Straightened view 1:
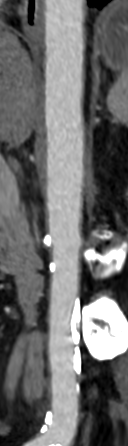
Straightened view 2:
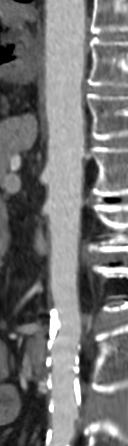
Straightened (curved planar) CT angiography reformats of the aorta in two planes at right angles.
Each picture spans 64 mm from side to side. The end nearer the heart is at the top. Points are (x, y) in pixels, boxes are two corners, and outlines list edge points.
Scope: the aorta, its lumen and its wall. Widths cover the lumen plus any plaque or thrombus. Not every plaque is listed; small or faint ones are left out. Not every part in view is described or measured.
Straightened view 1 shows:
Aorta from the descending thoracic part to the abdominal part: outline (43, 0) (85, 0) (80, 20) (87, 33) (78, 103) (79, 387) (67, 445) (58, 445) (43, 426) (50, 422) (54, 398)
- finding: no aneurysm, dissection or stenosis
- size: up to about 19 mm wide on this picture
- non-calcified plaque or thrombus: (83, 5); (84, 32)
- calcified plaque: (48, 418); (49, 239); (52, 267); (77, 361); (77, 387)
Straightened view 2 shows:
Aorta from the descending thoracic part to the abdominal part: outline (40, 0) (87, 0) (88, 13) (79, 84) (83, 154) (74, 266) (80, 405) (69, 445) (46, 436) (54, 435) (48, 432) (54, 428) (48, 406) (54, 367) (47, 360) (49, 312) (56, 302) (46, 207) (50, 185) (44, 176) (50, 161) (48, 49) (40, 45) (47, 27)
- finding: no aneurysm, dissection or stenosis
- size: up to about 21 mm wide on this picture
- non-calcified plaque or thrombus: (43, 39); (44, 12)
- calcified plaque: (53, 330); (76, 369); (77, 389)
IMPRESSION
No aneurysm, dissection or stenosis here. Atherosclerosis, with calcified plaque and non-calcified plaque or thrombus.